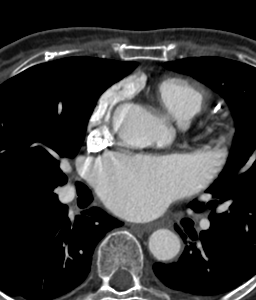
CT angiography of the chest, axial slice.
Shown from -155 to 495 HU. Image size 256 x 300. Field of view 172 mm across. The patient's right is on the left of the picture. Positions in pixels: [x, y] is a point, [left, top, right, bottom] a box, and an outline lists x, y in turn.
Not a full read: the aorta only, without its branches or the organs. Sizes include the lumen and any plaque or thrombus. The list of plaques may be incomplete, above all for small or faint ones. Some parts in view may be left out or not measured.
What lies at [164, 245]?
Patent lumen of the descending thoracic aorta.
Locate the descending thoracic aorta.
Outline [158, 230, 167, 230, 178, 240, 177, 252, 169, 258, 159, 259, 150, 249, 150, 238].
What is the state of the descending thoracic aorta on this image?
Single lumen, without aneurysm or stenosis.
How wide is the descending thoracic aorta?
About 20 mm across.
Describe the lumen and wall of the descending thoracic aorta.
Patent lumen: near 310 HU.